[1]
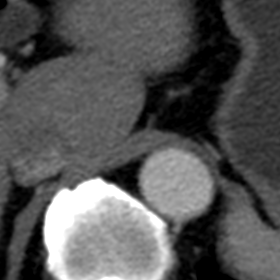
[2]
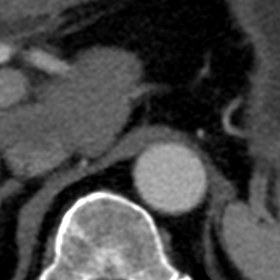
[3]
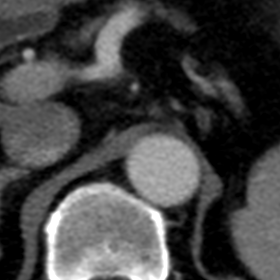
CT angiography of the aorta, axial stack going downward.
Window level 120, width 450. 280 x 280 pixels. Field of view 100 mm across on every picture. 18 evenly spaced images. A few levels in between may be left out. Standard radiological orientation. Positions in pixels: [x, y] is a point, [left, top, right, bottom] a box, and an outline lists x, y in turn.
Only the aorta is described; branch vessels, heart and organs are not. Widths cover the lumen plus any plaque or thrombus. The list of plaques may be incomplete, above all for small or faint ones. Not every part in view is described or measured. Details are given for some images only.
Image 2. Aorta outline [153, 146, 180, 146, 199, 161, 205, 181, 193, 205, 164, 210, 144, 197, 136, 183, 136, 167, 140, 157]: no aneurysm, dissection or stenosis, 26 x 23 mm.
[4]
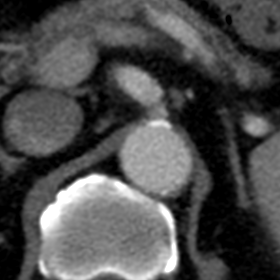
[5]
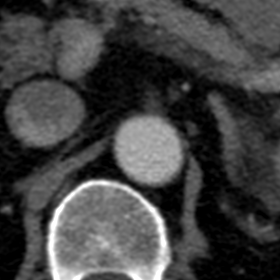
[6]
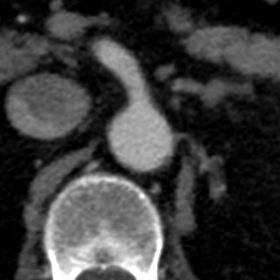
Image 6. Abdominal aorta outline [133, 104, 148, 104, 167, 127, 169, 152, 150, 169, 140, 169, 124, 162, 112, 146, 114, 121]: no aneurysm, dissection or stenosis, diameter about 22 mm.
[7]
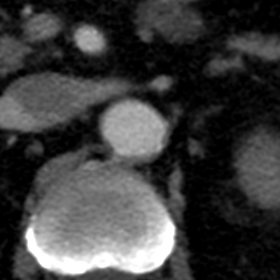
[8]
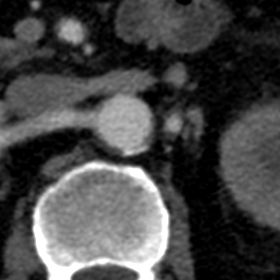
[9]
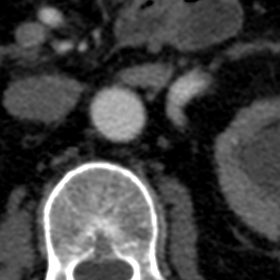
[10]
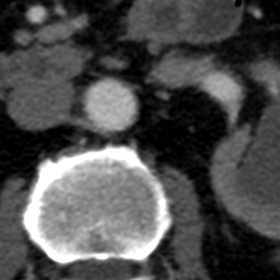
Image 9. Abdominal aorta outline [109, 89, 125, 91, 141, 107, 141, 125, 129, 137, 108, 137, 93, 120, 93, 103]: not aneurysmal, dissected or narrowed, about 18 mm across.
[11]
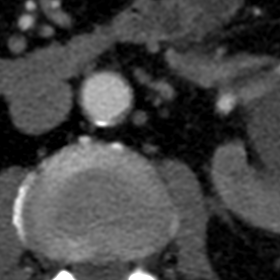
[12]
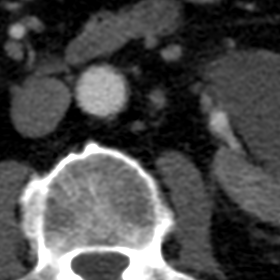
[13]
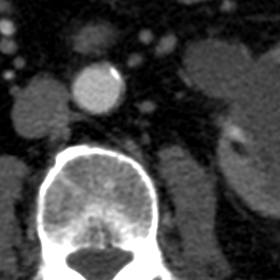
Image 13. Abdominal aorta outline [97, 65, 112, 65, 122, 76, 120, 99, 105, 111, 88, 109, 74, 95, 74, 83, 78, 77]: single lumen, without aneurysm or stenosis, diameter about 17 mm. Wall calcification: [114, 73], on the left anterior side.
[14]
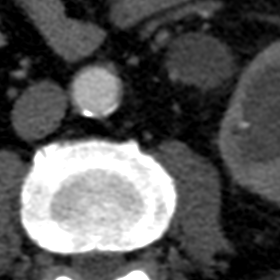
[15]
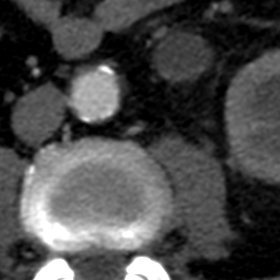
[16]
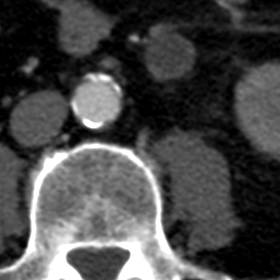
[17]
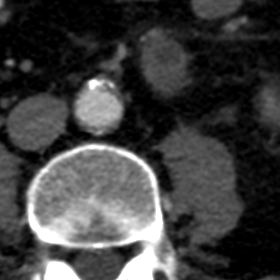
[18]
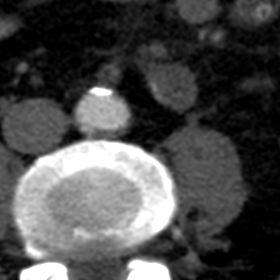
Image 14. Abdominal aorta outline [91, 69, 112, 72, 122, 86, 120, 103, 106, 115, 86, 115, 78, 109, 74, 99, 76, 79]: no aneurysm, dissection or stenosis, about 17 mm across. Patent lumen: [95, 90]. Non-calcified wall material: [119, 91], on the left side. Wall calcification: [87, 113], on the posterior side.
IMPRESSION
No aneurysm, dissection or stenosis on these images. Atherosclerosis, with calcified and non-calcified wall material.